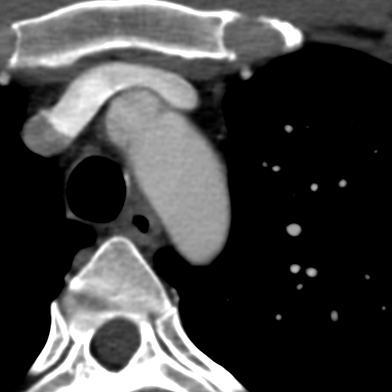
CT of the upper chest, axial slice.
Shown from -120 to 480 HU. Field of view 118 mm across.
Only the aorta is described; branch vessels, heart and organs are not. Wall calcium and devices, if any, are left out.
Aortic parts shown: aortic arch.
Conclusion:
This is an arterial-phase CT angiogram. The aortic blood measures about 260 HU. Normal aorta.